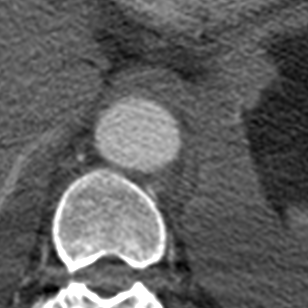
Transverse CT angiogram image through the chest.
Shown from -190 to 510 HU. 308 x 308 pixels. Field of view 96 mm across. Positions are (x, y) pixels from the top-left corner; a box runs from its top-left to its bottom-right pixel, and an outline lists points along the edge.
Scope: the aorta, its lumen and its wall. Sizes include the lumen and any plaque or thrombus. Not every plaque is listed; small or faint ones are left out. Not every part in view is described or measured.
Aorta:
Descending aorta (95, 99)-(178, 171): single lumen, without aneurysm or stenosis, measuring 27 by 22 mm. Lumen: near 270 HU.
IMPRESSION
No aneurysm, dissection or stenosis here.